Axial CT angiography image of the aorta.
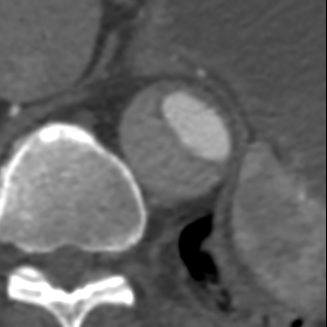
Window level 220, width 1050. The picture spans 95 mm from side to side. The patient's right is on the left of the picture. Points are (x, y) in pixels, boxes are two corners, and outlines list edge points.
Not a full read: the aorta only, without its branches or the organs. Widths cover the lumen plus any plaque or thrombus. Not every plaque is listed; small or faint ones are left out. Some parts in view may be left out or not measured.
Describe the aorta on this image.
Aorta (122, 84)-(234, 194): dissection, diameter about 33 mm. True lumen: (193, 126), on the left anterior side, about 390 HU. False lumen: (156, 164), along the right posterior wall, near 160 HU. Non-calcified wall material: (207, 96), on the left anterior side, near 60 HU.